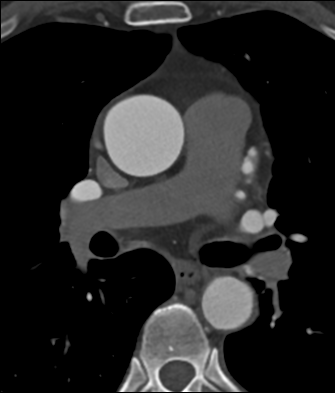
Axial CT angiogram image of the chest.
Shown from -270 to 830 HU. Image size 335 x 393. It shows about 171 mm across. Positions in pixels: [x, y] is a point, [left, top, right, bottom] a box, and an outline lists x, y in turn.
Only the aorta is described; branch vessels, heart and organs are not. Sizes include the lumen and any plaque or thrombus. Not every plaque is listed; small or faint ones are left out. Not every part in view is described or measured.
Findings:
Ascending aorta [105, 96, 182, 175]: mild dilatation, measuring 41 by 40 mm.
Descending thoracic aorta [202, 276, 253, 329]: single lumen, without aneurysm or stenosis, about 27 mm across.
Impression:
Mild dilatation of the ascending aorta.